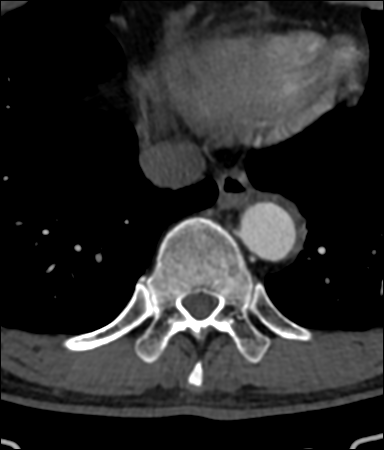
Axial CT angiography image of the chest.
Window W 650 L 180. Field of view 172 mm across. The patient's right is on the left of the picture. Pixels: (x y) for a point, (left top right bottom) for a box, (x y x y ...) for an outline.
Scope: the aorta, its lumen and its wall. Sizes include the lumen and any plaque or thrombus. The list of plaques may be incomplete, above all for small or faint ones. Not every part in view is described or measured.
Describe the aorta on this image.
Descending thoracic aorta: (239 195 305 260)
- finding: not aneurysmal, dissected or narrowed
- size: diameter about 29 mm
- lumen: (268 231)
- non-calcified wall material: outline (266 195 282 198 300 214 305 233 302 243 293 254 289 254 289 251 293 246 296 232 288 213 270 201 249 206 255 198), along the left anterior wall, about 40 HU